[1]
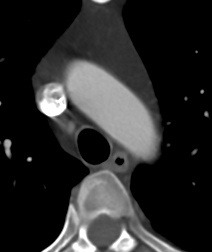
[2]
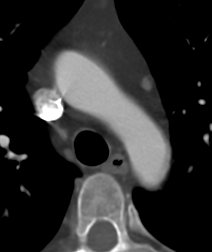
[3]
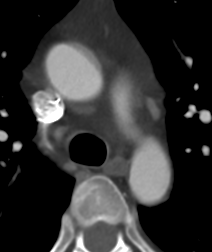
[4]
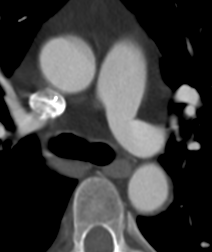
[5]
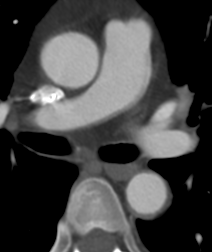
CT angiography of the aorta, axial stack going downward.
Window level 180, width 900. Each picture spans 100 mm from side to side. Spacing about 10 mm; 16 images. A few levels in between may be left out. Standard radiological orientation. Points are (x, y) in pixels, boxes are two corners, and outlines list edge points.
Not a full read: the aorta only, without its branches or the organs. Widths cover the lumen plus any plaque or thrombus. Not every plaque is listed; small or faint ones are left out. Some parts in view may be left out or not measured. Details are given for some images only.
Image 2. Aortic arch outline (64, 51) (80, 52) (96, 61) (114, 83) (161, 130) (170, 149) (170, 155) (166, 172) (157, 185) (144, 185) (138, 179) (124, 143) (106, 122) (74, 108) (57, 95) (54, 89) (54, 62): not aneurysmal, dissected or narrowed, seen along its length, about 24 mm in width.
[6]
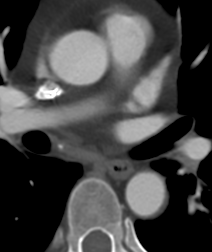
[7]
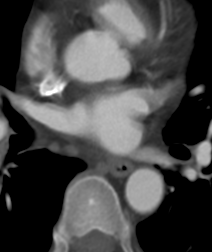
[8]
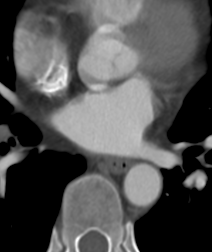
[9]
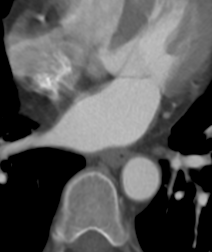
Image 6. Ascending aorta (49, 31)-(100, 85): single lumen, without aneurysm or stenosis, diameter about 25 mm. Descending aorta (125, 172)-(166, 219): single lumen, without aneurysm or stenosis, 23 x 19 mm.
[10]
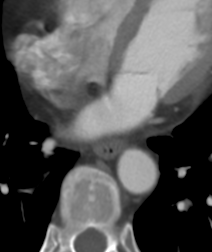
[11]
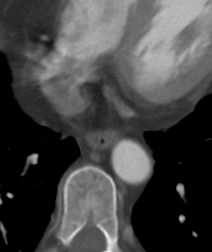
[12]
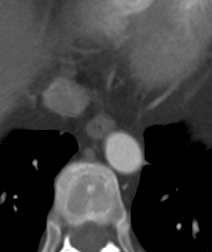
Image 12. Descending aorta (105, 132)-(141, 172): single lumen, without aneurysm or stenosis, short axis about 16 mm (oblique cut).
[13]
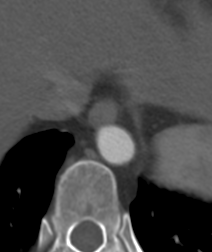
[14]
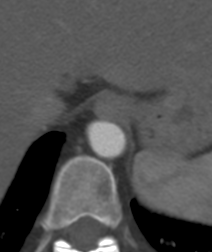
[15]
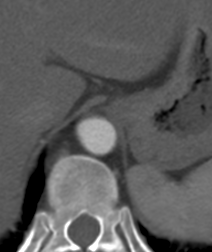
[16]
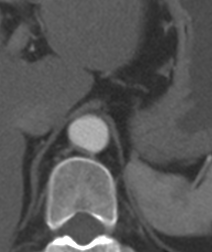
Image 15. Aorta (77, 116)-(116, 155): no aneurysm, dissection or stenosis, 20 x 17 mm.
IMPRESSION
No aneurysm, dissection or stenosis on these images.